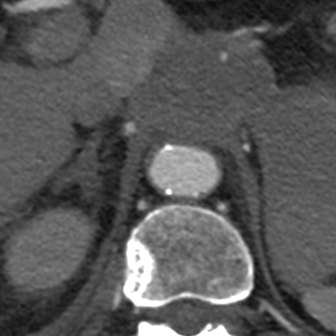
CT angiogram of the aorta, axial slice.
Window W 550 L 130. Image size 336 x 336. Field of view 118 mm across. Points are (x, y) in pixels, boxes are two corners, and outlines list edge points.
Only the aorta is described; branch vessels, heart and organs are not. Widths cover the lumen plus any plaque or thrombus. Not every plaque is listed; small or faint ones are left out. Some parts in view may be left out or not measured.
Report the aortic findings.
Aorta: (150, 141)-(218, 195)
- finding: not aneurysmal, dissected or narrowed
- size: about 19 mm wide, cut at a slant
- contrast-filled lumen: about 220 HU
- wall calcification: (168, 147), on the right anterior side; (168, 191), along the right posterior wall